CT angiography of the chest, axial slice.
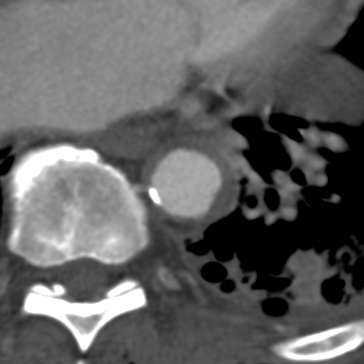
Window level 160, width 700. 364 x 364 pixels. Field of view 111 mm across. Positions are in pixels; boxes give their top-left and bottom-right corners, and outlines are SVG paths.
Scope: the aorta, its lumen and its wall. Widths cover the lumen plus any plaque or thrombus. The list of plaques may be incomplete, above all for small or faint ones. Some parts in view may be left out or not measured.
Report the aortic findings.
Descending aorta: x1=143 y1=144 x2=229 y2=221
- finding: non-enhancing thickening of the wall
- size: measuring 28 by 24 mm
- contrast-filled lumen: (x=187, y=181), taking 60% of the vessel's area
- wall thickening: outline M163 144L179 147L157 166L146 182L145 162Z, along the right anterior wall; outline M192 144L215 152L229 168V197L225 206L214 217L199 221L194 218L209 207L220 185V171L205 156L190 151Z, along the left wall
- wall calcification: (x=153, y=194), on the right posterior side